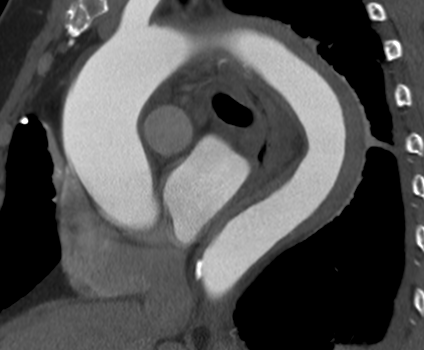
CT angiogram, oblique sagittal view along the aortic arch.
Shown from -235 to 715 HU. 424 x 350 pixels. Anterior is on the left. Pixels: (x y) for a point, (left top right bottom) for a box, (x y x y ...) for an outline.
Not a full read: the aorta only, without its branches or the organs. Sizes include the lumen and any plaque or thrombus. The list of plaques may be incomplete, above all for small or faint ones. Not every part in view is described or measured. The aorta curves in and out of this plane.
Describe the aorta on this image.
Ascending aorta (64 32 163 170): no dissection or stenosis seen. Non-calcified wall material: outline (73 69 79 69 80 72 73 85 69 86 68 79), near 60 HU.
Aorta from the arch to the descending thoracic part outline (141 11 151 11 152 23 206 27 223 21 217 19 246 17 283 27 346 83 365 130 356 175 342 202 277 240 216 295 198 277 205 239 223 219 294 172 303 160 302 135 292 112 228 62 181 62 162 78 117 31 124 13): non-enhancing wall thickening beside a narrowed lumen. Patent lumen: outline (141 11 150 12 148 27 154 25 176 31 194 46 189 49 185 59 165 78 162 78 118 34 117 31 124 14); outline (246 31 278 42 327 83 341 110 344 149 335 180 316 208 276 240 224 292 216 295 207 291 201 276 208 263 205 251 230 221 288 183 310 147 307 132 286 97 232 48 229 39). Wall thickening: (171 23); (213 48); (276 187). Calcified plaque: (200 264).